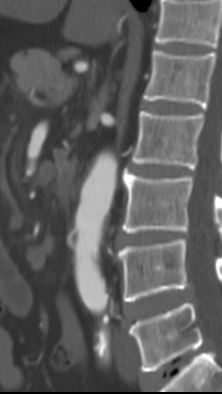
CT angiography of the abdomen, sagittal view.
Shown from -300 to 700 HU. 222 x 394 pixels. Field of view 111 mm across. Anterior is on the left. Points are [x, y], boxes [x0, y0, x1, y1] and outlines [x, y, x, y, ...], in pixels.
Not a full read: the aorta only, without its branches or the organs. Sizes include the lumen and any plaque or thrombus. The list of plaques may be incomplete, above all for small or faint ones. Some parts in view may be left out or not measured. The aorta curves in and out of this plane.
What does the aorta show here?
Abdominal aorta outline [101, 154, 113, 157, 117, 172, 108, 224, 100, 236, 103, 240, 98, 242, 94, 259, 110, 295, 106, 297, 102, 312, 95, 313, 78, 295, 75, 253, 78, 235, 72, 230, 83, 185, 82, 176, 88, 165, 94, 164]: single lumen, without aneurysm or stenosis, up to about 16 mm wide on this picture. Non-calcified wall material: [87, 172]; [105, 224].